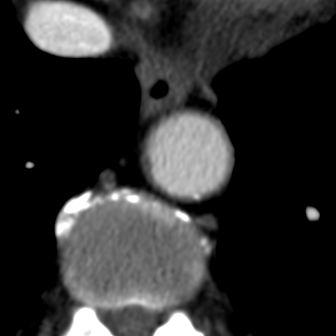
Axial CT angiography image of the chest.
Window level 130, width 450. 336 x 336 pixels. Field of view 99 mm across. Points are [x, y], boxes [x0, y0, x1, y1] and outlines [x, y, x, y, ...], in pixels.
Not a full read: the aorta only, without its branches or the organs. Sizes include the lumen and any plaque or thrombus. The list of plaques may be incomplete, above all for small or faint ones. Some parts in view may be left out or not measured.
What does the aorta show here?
Descending thoracic aorta outline [176, 114, 208, 118, 227, 142, 229, 167, 225, 176, 201, 197, 172, 195, 151, 172, 151, 135]: no aneurysm, dissection or stenosis, about 25 mm across.